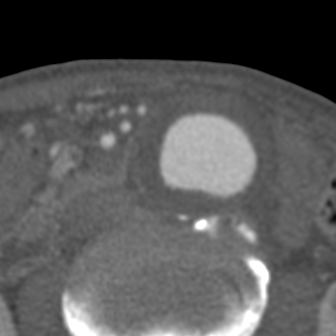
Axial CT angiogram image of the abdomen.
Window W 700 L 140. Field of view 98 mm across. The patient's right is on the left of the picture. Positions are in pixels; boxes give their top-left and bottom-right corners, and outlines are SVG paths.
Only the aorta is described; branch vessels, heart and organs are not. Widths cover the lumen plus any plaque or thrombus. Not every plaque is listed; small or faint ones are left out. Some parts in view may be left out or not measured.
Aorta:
Abdominal aorta outline M185 89H214L236 98L258 120L264 133V180L258 193L229 217H174L144 191L137 177L134 140L144 116L162 98Z: aneurysmal dilatation, 40 x 38 mm. Lumen: (x=207, y=153). Non-calcified wall material: (x=155, y=130), around most of the circumference, about 40 HU.
Conclusion:
Aneurysm of the abdominal aorta. Non-calcified plaque or thrombus.